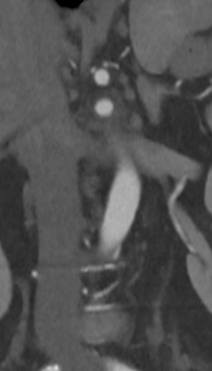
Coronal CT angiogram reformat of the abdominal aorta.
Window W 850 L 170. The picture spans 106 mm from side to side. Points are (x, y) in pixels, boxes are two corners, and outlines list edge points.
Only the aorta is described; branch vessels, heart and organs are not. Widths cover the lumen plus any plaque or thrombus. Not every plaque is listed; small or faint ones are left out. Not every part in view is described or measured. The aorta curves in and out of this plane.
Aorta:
Abdominal aorta (102, 168)-(138, 247): not aneurysmal, dissected or narrowed, greatest width here about 14 mm.
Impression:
No aneurysm, dissection or stenosis here.